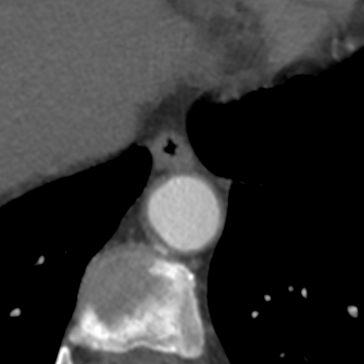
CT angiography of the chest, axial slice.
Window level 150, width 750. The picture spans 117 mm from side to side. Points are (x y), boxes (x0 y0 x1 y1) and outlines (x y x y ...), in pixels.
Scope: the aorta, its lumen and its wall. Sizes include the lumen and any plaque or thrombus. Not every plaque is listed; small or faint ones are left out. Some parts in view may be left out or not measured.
Findings:
Descending aorta (141 176 217 248): single lumen, without aneurysm or stenosis, measuring 26 by 23 mm. Lumen: near 320 HU. Non-calcified plaque or thrombus: (151 233), along the right posterior wall.
Conclusion:
No aneurysm, dissection or stenosis here. Atherosclerosis, with non-calcified plaque or thrombus.